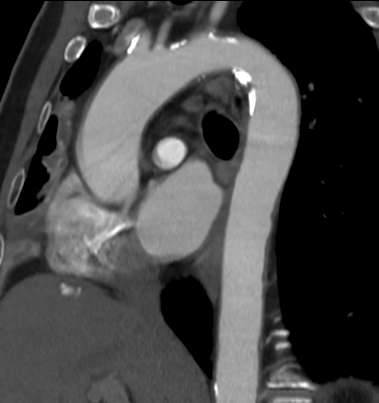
CT angiography, oblique sagittal view along the aortic arch.
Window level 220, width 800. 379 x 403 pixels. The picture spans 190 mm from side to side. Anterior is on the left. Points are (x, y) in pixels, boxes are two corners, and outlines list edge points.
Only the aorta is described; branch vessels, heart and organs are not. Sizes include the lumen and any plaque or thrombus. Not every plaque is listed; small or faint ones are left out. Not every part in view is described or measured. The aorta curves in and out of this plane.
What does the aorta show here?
Aorta from the ascending part to the descending thoracic part outline (205, 30) (251, 40) (265, 50) (292, 81) (297, 101) (294, 148) (265, 241) (258, 402) (216, 402) (214, 392) (223, 244) (250, 119) (244, 85) (228, 69) (214, 69) (174, 91) (144, 123) (126, 176) (83, 176) (77, 157) (91, 103) (126, 50) (163, 33) (167, 48): not aneurysmal, dissected or narrowed, greatest width here about 30 mm. Wall calcification: (130, 50); (175, 46); (216, 388); (229, 39); (241, 77); (252, 103).